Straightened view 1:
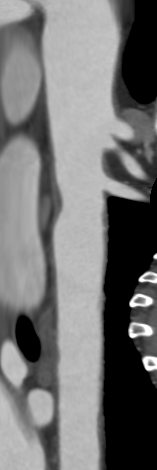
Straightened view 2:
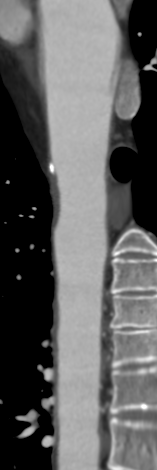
Straightened (curved planar) CT angiogram reformats of the aorta in two planes at right angles.
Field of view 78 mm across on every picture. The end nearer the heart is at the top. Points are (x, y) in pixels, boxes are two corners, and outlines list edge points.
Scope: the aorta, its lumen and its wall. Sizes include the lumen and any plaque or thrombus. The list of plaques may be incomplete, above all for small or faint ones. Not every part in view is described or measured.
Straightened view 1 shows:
Aorta from the ascending part to the descending thoracic part: outline (35, 0) (108, 0) (118, 32) (110, 97) (114, 116) (123, 124) (115, 146) (102, 153) (100, 162) (110, 191) (104, 190) (101, 198) (105, 245) (98, 301) (97, 469) (61, 469) (60, 463) (53, 231) (60, 214) (60, 188) (44, 65) (47, 15)
- finding: borderline in width in the ascending part, below aneurysm size; no dissection or stenosis
- size: up to about 37 mm wide on this picture
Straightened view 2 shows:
Aorta from the ascending part to the descending thoracic part: (40, 0)-(119, 469)
- finding: borderline calibre in the ascending part; not dissected or narrowed
- size: up to about 38 mm wide on this picture
- non-calcified plaque or thrombus: (54, 190)
- wall calcification: (51, 167)
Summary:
Borderline calibre of the ascending aorta. Atherosclerosis, with calcified plaque and non-calcified plaque or thrombus.